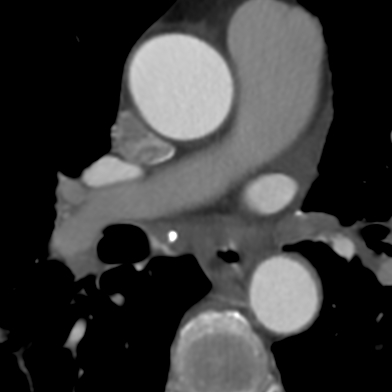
Transverse CT angiography image through the chest.
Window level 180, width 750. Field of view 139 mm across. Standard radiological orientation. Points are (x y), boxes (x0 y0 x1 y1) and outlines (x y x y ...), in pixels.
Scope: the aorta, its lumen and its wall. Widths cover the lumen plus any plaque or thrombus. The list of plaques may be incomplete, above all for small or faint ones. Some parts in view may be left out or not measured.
Findings:
Proximal ascending aorta (129 33 234 140): borderline calibre; not dissected or narrowed, about 38 mm across.
Descending aorta (248 255 317 333): single lumen, without aneurysm or stenosis, diameter about 26 mm. Contrast-filled lumen: about 360 HU.
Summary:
Borderline calibre of the proximal ascending aorta.